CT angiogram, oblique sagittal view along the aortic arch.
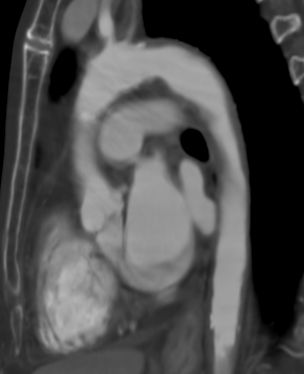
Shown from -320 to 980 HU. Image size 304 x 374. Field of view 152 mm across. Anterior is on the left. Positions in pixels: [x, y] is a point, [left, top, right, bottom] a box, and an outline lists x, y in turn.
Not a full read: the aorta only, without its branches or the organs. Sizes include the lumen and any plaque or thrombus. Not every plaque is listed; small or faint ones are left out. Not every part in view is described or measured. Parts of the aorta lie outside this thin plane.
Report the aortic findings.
Aorta from the ascending part to the diaphragm [74, 29, 248, 373]: no aneurysm, dissection or stenosis, greatest width here about 29 mm. Non-calcified wall material: outline [149, 39, 180, 41, 182, 44, 197, 49, 199, 54, 195, 55, 177, 45, 156, 46, 148, 42]; outline [188, 100, 199, 106, 201, 112, 206, 114, 209, 127, 216, 132, 217, 144, 224, 154, 224, 187, 219, 203, 216, 202, 215, 189, 218, 179, 214, 159, 217, 157, 211, 147, 209, 135, 202, 125, 203, 121, 199, 120, 192, 106, 187, 103]; outline [228, 99, 231, 99, 239, 121, 246, 162, 245, 172, 242, 170, 237, 140, 228, 114].